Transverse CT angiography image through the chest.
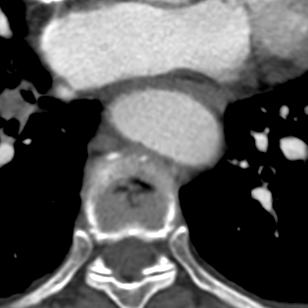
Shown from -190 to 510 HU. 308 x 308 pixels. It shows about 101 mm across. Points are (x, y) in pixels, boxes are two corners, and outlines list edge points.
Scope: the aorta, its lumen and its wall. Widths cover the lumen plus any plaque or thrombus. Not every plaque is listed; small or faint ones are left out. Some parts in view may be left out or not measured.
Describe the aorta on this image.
Descending aorta outline (145, 88) (188, 92) (213, 113) (219, 127) (219, 144) (209, 162) (175, 162) (141, 142) (124, 138) (116, 130) (110, 121) (110, 107) (121, 96): no aneurysm, dissection or stenosis, cut lengthwise, about 21 mm wide. Patent lumen: near 330 HU.